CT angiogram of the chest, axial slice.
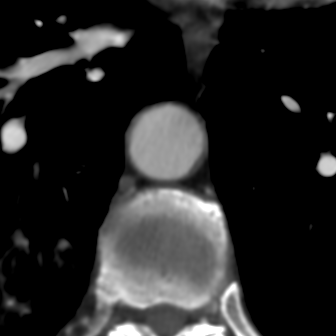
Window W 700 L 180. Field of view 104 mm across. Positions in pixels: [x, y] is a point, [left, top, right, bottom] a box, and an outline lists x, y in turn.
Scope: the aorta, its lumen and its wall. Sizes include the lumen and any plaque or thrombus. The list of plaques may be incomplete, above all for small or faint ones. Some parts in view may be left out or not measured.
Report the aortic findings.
Descending thoracic aorta [131, 106, 203, 177]: no aneurysm, dissection or stenosis, 23 x 22 mm. Patent lumen: near 260 HU.